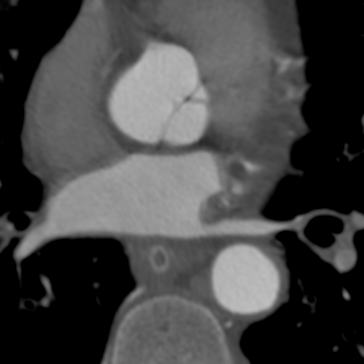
CT angiogram of the chest, axial slice.
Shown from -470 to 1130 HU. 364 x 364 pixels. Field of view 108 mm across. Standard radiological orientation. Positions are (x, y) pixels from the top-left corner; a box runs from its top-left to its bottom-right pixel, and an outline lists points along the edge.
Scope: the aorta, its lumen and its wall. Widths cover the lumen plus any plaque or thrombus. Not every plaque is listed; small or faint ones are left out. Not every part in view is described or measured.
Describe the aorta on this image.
Proximal ascending aorta: (116, 105)
- finding: no dissection or stenosis seen
Descending thoracic aorta: outline (230, 245) (253, 245) (274, 261) (278, 293) (269, 309) (257, 314) (233, 314) (216, 302) (212, 265)
- finding: not aneurysmal, dissected or narrowed
- size: 22 x 20 mm
- patent lumen: near 670 HU